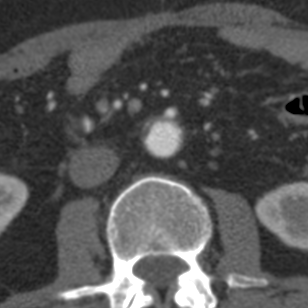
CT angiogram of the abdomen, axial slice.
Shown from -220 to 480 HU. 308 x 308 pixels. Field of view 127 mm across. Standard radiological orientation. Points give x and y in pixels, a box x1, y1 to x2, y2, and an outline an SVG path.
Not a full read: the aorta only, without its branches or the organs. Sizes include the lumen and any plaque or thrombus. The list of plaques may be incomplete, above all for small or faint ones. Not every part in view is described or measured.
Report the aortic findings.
Abdominal aorta x1=141 y1=117 x2=184 y2=156: single lumen, without aneurysm or stenosis, 18 x 16 mm. Patent lumen: outline M156 122H171L181 130L178 146L171 155H156L146 145V138Z, near 300 HU. Non-calcified plaque or thrombus: (x=146, y=130), on the right anterior side.